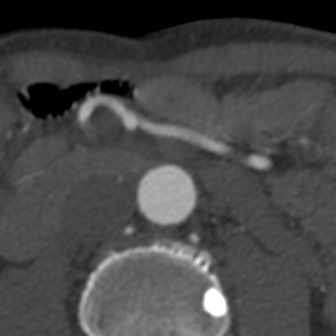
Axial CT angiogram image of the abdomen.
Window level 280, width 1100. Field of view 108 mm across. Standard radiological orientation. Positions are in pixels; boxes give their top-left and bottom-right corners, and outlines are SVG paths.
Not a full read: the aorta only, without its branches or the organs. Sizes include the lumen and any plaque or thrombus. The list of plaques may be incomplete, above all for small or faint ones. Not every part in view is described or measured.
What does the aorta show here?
Abdominal aorta outline M162 167L179 169L194 191L191 208L179 220L171 222L151 218L138 199L142 180Z: no aneurysm, dissection or stenosis, diameter about 18 mm. Contrast-filled lumen: near 450 HU.